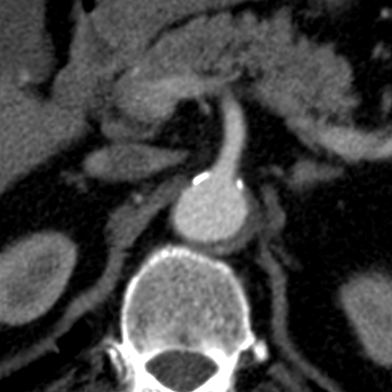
Axial CT angiogram image of the aorta.
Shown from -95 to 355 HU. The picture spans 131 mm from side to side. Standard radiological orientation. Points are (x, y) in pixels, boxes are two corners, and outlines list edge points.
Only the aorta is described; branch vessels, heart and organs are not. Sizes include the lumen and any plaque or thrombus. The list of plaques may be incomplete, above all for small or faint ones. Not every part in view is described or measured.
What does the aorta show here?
Aorta: (175, 169)-(252, 246)
- finding: single lumen, without aneurysm or stenosis
- size: 26 x 25 mm
- lumen: outline (213, 169) (232, 174) (230, 180) (240, 188) (246, 214) (230, 236) (195, 240) (177, 226) (177, 205) (183, 192) (205, 181)
- non-calcified plaque or thrombus: (236, 236), along the left posterior wall
- calcified plaque: (197, 180), along the right anterior wall; (239, 184), along the left anterior wall